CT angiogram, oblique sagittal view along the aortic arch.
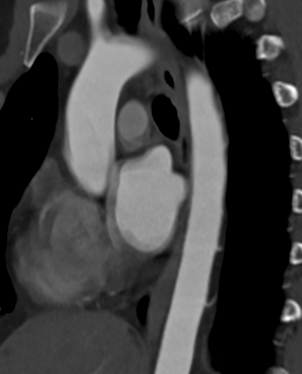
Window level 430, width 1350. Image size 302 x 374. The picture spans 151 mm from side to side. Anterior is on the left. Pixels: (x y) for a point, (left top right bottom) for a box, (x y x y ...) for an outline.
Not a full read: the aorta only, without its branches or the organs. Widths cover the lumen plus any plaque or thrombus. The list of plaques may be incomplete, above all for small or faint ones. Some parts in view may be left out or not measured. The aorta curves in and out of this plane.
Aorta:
Aorta from the ascending part to the arch outline (101 30 105 30 113 37 126 35 136 38 149 47 152 60 128 78 121 87 113 118 112 162 115 166 115 179 112 184 96 194 81 186 69 168 66 158 66 108 75 79 88 55 92 34 99 33): unremarkable, greatest width here about 24 mm.
Aorta from the descending thoracic part to the diaphragm outline (194 72 209 83 212 100 222 127 225 144 222 213 218 240 210 264 205 304 200 312 195 333 189 372 154 373 181 263 191 210 193 144 187 98 187 78): normal, greatest width here about 16 mm.
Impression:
Normal aorta here.